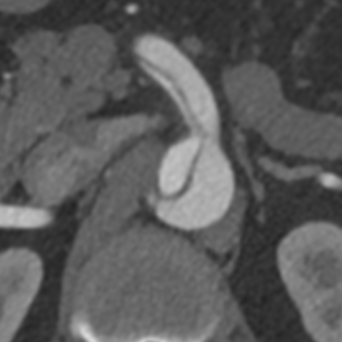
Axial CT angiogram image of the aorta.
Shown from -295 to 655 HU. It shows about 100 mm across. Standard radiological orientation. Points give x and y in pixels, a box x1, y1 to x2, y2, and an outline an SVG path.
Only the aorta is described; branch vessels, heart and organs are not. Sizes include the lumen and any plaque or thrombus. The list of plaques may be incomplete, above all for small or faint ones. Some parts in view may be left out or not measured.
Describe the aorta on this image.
[{"segment": "aorta", "location": "x1=155 y1=142 x2=232 y2=227", "finding": "dissection, with two lumens", "size": "measuring 26 by 22 mm", "true lumen": "(x=175, y=167), along the right anterior wall, near 390 HU", "false lumen": "outline M201 145H213L227 161L232 173L230 203L203 227H179L167 222L157 212V205L163 200H179L192 187Z, on the left posterior side, near 340 HU"}]